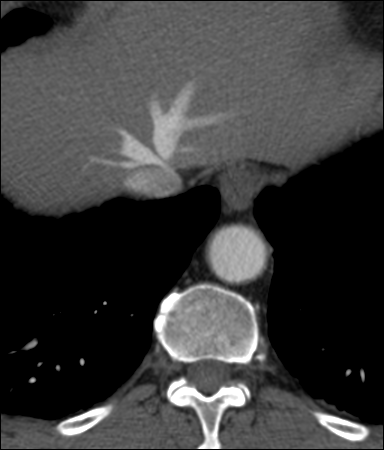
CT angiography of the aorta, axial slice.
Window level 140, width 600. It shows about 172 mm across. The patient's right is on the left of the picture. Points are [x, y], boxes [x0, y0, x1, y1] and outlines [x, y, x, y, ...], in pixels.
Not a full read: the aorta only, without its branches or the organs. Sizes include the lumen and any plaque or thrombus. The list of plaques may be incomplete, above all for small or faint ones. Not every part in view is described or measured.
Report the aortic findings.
Aorta [210, 227, 264, 281]: no aneurysm, dissection or stenosis, about 25 mm across.